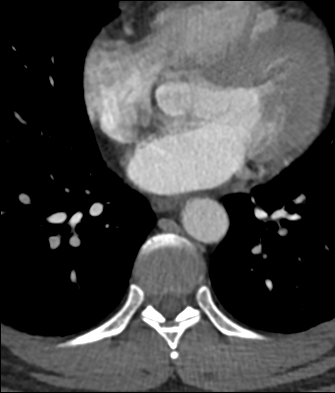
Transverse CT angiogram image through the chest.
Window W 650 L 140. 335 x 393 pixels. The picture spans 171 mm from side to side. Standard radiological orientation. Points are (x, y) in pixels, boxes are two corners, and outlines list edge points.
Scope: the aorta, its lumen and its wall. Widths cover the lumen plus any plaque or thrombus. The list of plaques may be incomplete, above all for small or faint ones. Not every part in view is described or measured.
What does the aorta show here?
Descending thoracic aorta (183, 199)-(226, 240): single lumen, without aneurysm or stenosis, 24 x 21 mm. Patent lumen: about 240 HU.